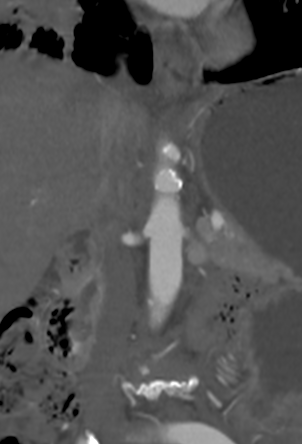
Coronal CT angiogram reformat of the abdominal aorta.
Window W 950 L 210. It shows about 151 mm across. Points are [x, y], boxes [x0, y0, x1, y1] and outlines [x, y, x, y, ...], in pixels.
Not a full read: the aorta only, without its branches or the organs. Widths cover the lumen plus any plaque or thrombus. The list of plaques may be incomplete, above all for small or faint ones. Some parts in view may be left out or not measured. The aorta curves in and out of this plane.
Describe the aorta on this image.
Abdominal aorta [147, 197, 182, 308]: no aneurysm, dissection or stenosis, greatest width here about 16 mm.